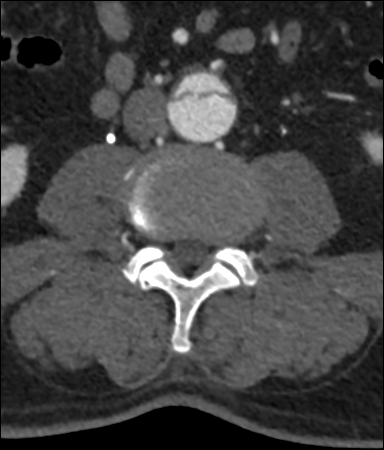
Axial CT angiography image of the abdomen.
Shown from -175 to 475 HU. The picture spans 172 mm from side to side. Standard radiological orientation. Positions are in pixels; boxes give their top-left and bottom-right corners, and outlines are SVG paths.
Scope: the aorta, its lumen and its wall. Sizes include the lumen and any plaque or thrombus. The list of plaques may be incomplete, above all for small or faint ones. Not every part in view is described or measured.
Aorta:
Abdominal aorta outline M198 74L215 77L225 88V96L234 106L230 125L212 140H192L183 135L170 119V103L176 96L180 84L186 77Z: dissected, with a true and a false lumen, measuring 30 by 28 mm. True lumen: (x=200, y=83), on the anterior side. False lumen: (x=202, y=119), along the posterior wall, near 300 HU.
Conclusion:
Dissection of the abdominal aorta.